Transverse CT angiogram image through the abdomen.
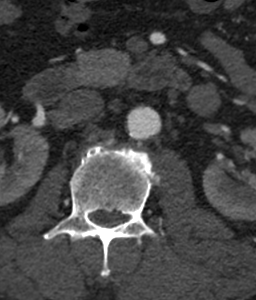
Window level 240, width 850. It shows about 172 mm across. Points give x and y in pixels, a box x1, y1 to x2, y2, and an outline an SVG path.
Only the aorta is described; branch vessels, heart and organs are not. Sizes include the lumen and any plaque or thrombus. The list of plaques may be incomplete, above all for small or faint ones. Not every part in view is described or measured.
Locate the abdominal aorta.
x1=125 y1=107 x2=160 y2=141.
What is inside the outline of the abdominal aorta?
Contrast-filled lumen: about 380 HU.
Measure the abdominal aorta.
Measuring 24 by 23 mm.
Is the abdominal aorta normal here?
No aneurysm, dissection or stenosis.